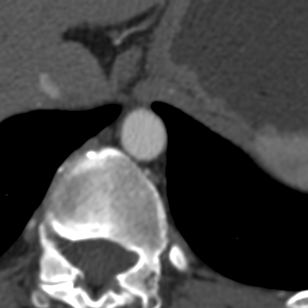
Transverse CT angiogram image through the aorta.
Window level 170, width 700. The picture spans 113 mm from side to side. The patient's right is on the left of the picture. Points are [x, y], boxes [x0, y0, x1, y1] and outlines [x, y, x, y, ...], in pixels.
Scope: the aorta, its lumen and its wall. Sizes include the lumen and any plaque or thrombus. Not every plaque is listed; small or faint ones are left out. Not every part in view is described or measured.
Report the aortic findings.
Aorta outline [133, 112, 152, 113, 163, 128, 161, 149, 150, 158, 137, 158, 122, 143, 122, 128]: normal, about 17 mm across.